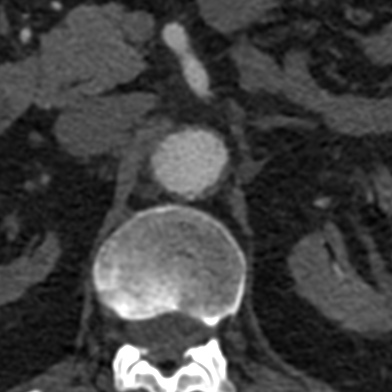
Transverse CT angiography image through the aorta.
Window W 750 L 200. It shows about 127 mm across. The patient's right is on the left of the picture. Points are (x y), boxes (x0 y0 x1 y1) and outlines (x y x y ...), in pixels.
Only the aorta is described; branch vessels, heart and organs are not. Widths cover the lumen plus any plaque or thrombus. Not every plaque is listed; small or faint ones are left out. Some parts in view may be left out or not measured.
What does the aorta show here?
Aorta (155 130 226 202): no aneurysm, dissection or stenosis, about 23 mm across. Non-calcified plaque or thrombus: outline (221 169 226 170 222 185 211 196 196 200 195 195 212 184), along the left posterior wall, about 60 HU.